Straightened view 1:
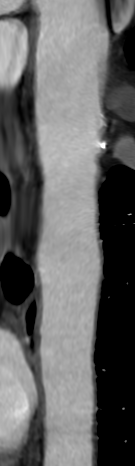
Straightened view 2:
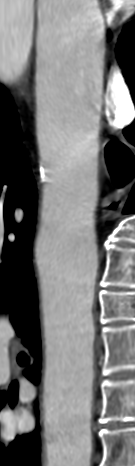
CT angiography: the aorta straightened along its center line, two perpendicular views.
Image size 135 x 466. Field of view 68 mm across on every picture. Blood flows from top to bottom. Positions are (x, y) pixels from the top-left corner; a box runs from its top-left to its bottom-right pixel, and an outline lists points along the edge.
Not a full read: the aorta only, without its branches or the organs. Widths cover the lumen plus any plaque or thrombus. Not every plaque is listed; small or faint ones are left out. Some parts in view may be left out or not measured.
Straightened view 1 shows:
Aorta from the ascending part to the descending thoracic part outline (37, 0) (93, 0) (107, 33) (97, 72) (104, 122) (98, 134) (104, 140) (93, 157) (99, 272) (90, 344) (96, 351) (90, 360) (90, 465) (45, 465) (38, 296) (45, 177) (36, 113) (41, 13) (32, 2): single lumen, without aneurysm or stenosis, up to about 34 mm wide on this picture.
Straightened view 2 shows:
Aorta from the ascending part to the descending thoracic part outline (38, 0) (97, 0) (104, 23) (96, 200) (92, 213) (97, 256) (92, 303) (97, 313) (92, 319) (89, 465) (47, 465) (45, 401) (40, 393) (45, 384) (41, 374) (44, 370) (41, 335) (44, 309) (36, 256) (45, 187) (40, 176) (42, 157) (36, 118): single lumen, without aneurysm or stenosis, up to about 33 mm wide on this picture. Wall calcification: (42, 173).
Conclusion:
No aneurysm, dissection or stenosis here. Atherosclerosis, with calcified plaque.